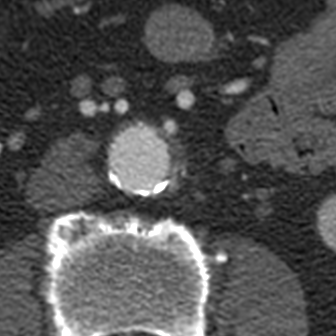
Axial CT angiogram image of the abdomen.
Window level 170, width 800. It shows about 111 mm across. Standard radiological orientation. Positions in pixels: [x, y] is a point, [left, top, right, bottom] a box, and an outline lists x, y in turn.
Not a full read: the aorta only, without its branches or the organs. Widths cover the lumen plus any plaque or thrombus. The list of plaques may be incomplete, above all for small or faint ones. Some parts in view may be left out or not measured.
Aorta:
Abdominal aorta outline [139, 123, 159, 123, 172, 129, 182, 139, 186, 150, 182, 183, 170, 195, 155, 201, 130, 197, 110, 179, 112, 141, 130, 125]: mild dilatation, measuring 26 by 25 mm. Contrast-filled lumen: outline [132, 128, 156, 132, 166, 144, 168, 170, 164, 178, 153, 185, 137, 185, 133, 191, 126, 191, 118, 172, 110, 166, 110, 150, 116, 137], on the right side. Non-calcified wall material: outline [155, 123, 172, 129, 182, 139, 186, 150, 186, 164, 180, 170, 182, 183, 170, 195, 164, 194, 173, 185, 168, 176, 171, 168, 167, 144, 154, 128], on the left side, near 50 HU. Wall calcification: [112, 177], along the right posterior wall; [160, 187], on the posterior side.
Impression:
Mild dilatation of the abdominal aorta. Calcified plaque and non-calcified plaque or thrombus.